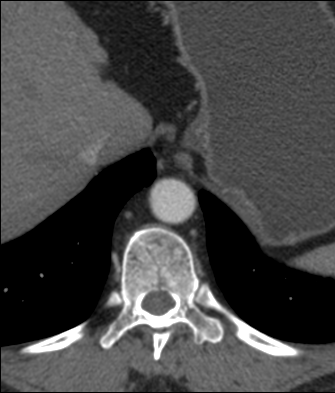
Axial CT angiography image of the aorta.
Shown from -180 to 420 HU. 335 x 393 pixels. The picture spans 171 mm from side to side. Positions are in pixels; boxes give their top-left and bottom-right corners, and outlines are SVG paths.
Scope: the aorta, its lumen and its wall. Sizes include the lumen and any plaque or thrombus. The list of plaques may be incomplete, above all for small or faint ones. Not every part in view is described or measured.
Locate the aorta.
Outline M162 181L180 182L192 193L193 207L187 216L180 220H165L153 210L152 193Z.
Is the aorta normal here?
No aneurysm, dissection or stenosis.
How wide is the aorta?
Measuring 22 by 20 mm.
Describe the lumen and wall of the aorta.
Contrast-filled lumen: near 230 HU.